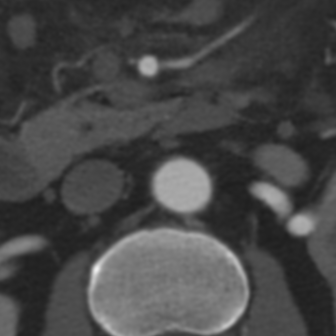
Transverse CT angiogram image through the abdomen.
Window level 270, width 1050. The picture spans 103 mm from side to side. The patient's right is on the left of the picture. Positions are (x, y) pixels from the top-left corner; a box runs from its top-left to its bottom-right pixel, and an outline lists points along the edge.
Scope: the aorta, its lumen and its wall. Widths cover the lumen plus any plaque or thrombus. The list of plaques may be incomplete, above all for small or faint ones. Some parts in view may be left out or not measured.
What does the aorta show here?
Abdominal aorta outline (173, 159) (195, 162) (209, 178) (209, 199) (195, 211) (173, 211) (153, 193) (155, 173): single lumen, without aneurysm or stenosis, about 17 mm across.